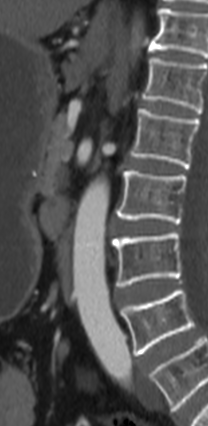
Sagittal CT angiogram reformat of the abdominal aorta.
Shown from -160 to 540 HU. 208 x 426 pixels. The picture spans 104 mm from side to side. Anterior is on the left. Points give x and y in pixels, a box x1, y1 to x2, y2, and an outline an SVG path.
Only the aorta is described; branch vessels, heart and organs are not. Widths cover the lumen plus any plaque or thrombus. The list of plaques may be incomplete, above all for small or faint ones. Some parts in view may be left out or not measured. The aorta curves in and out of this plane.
Findings:
Abdominal aorta outline M96 186H103L106 202L102 238L104 287L107 291L110 313L123 336V345L130 359L128 373H111L100 358L85 327L79 297L76 295L77 219L81 204L89 189Z: not aneurysmal, dissected or narrowed, greatest width here about 15 mm.
Impression:
No aneurysm, dissection or stenosis here.